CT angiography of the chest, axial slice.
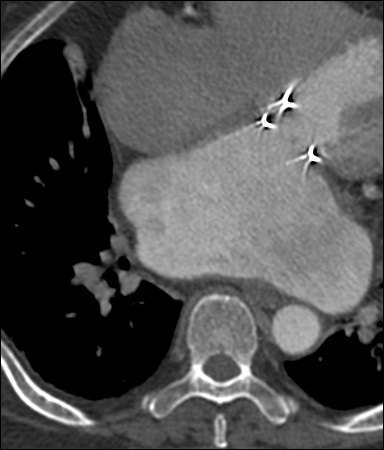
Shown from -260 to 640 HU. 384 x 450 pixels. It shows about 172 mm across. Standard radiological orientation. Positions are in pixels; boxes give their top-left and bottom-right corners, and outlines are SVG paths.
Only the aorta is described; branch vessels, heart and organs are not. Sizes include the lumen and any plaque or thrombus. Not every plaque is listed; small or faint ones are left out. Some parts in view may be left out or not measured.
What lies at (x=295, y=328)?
Contrast-filled lumen of the descending aorta.
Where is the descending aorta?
x1=273 y1=306 x2=318 y2=351.
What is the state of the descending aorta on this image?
Single lumen, without aneurysm or stenosis.
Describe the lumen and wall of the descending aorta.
Contrast-filled lumen: about 330 HU.
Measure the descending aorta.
21 x 20 mm.